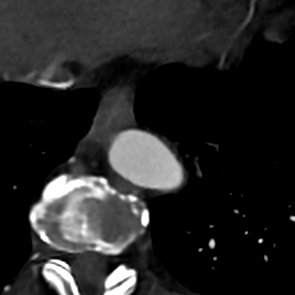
Axial CT angiogram image of the chest.
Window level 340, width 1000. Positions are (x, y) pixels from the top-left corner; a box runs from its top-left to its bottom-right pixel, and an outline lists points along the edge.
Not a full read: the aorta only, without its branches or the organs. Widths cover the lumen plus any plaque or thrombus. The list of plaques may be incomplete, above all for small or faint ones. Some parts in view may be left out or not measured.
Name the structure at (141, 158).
Patent lumen of the descending aorta.
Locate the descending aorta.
(110, 131)-(180, 187).
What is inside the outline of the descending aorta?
Patent lumen: about 510 HU.
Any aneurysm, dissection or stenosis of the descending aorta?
Single lumen, without aneurysm or stenosis.